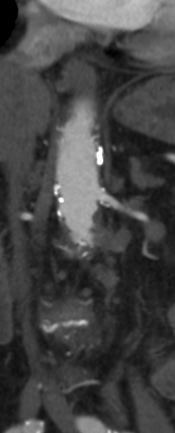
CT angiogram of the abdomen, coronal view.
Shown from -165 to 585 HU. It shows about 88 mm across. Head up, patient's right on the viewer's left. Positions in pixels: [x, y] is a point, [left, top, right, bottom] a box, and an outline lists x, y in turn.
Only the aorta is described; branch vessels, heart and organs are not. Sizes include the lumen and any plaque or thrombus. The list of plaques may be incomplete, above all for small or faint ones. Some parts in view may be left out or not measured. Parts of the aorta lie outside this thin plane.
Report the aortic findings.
Abdominal aorta [53, 106, 106, 249]: single lumen, without dissection or stenosis; this cut does not show the true width, only partly in this plane. Patent lumen: outline [82, 108, 90, 119, 88, 137, 94, 148, 96, 181, 104, 194, 94, 200, 89, 243, 74, 241, 69, 216, 59, 209, 67, 203, 58, 181, 63, 130]. Non-calcified plaque or thrombus: outline [60, 221, 65, 221, 72, 231, 72, 243, 65, 236, 66, 232, 59, 224]; outline [97, 208, 101, 210, 98, 216, 100, 222, 93, 235, 90, 231, 91, 216]. Wall calcification: [61, 200]; [100, 160].